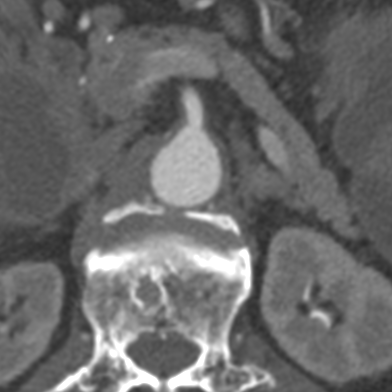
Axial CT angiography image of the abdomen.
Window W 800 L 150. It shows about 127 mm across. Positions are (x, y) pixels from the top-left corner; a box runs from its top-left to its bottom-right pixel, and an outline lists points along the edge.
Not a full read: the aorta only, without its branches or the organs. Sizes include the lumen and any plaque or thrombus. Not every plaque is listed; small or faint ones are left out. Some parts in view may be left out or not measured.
FINDINGS
Abdominal aorta (151, 127)-(226, 207): single lumen, without aneurysm or stenosis, about 25 mm across. Patent lumen: near 320 HU.
IMPRESSION
No aneurysm, dissection or stenosis here.